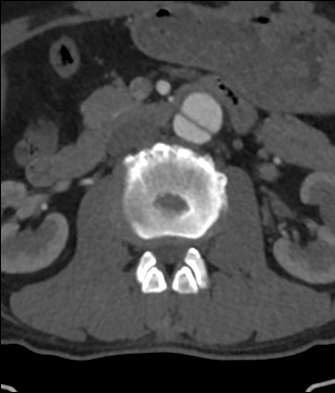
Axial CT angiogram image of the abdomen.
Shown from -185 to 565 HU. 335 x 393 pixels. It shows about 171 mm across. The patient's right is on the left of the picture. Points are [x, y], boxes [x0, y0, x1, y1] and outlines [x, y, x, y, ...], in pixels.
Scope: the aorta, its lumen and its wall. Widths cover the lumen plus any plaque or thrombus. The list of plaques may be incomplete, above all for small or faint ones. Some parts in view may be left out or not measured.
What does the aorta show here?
Abdominal aorta [174, 93, 220, 142]: dissection, with two lumens, measuring 26 by 22 mm. True lumen: outline [178, 114, 205, 131, 209, 137, 203, 142, 194, 142, 181, 137, 174, 130, 174, 119], along the right posterior wall. False lumen: outline [194, 93, 206, 94, 219, 106, 220, 122, 214, 131, 183, 112, 183, 103], on the left anterior side, about 270 HU.